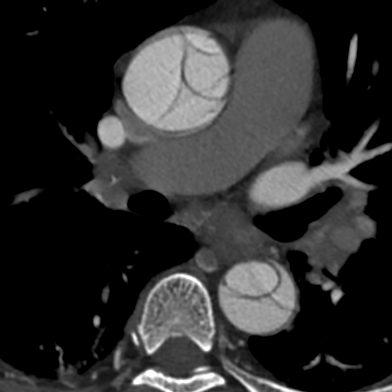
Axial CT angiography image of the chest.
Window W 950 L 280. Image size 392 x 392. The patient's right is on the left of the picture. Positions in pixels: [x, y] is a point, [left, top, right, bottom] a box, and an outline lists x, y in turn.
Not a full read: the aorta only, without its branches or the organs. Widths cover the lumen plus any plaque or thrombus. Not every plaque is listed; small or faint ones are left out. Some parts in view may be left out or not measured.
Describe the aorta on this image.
Proximal ascending aorta [123, 28, 229, 131]: dissection. True lumen: outline [190, 43, 197, 52, 201, 49, 223, 52, 229, 66, 229, 81, 222, 94, 216, 90, 214, 95, 204, 94, 186, 78, 185, 50], on the left side, near 440 HU. False lumen: outline [171, 34, 175, 42, 179, 34, 189, 42, 179, 53, 181, 68, 168, 75, 170, 98, 181, 81, 193, 93, 222, 103, 193, 129, 145, 123, 123, 93, 133, 58], along the right posterior wall, about 450 HU.
Descending aorta [218, 260, 296, 334]: dissection, with two lumens. True lumen: outline [252, 262, 264, 262, 274, 269, 272, 286, 263, 295, 250, 297, 240, 295, 230, 285, 227, 292, 219, 297, 220, 286, 226, 284, 224, 276, 234, 266], on the right anterior side, near 420 HU. False lumen: [259, 315], on the left posterior side, near 390 HU.
The ascending aorta is involved: Stanford type A.